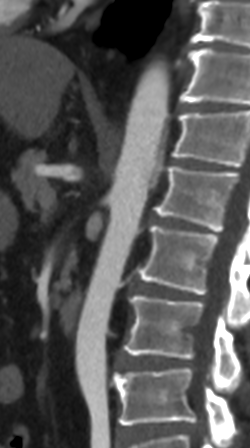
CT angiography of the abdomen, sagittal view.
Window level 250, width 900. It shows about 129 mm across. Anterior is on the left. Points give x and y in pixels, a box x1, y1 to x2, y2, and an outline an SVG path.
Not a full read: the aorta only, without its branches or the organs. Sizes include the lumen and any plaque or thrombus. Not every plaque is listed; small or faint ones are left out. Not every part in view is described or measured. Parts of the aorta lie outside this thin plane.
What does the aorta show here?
Aorta from the diaphragm to the abdominal part outline M156 61H160L166 68L168 82L169 117L166 120V135L163 143V168L147 193L149 199L140 217L139 231L132 242L106 231L110 210L104 201L113 183L112 174L121 153L126 121L137 92V86L144 73Z: part of a dissection that this cut does not show well, up to about 22 mm wide on this picture. False lumen: (x=159, y=164), near 230 HU.
Abdominal aorta outline M106 232L131 241V247L123 266L121 284L114 293L107 324L108 332L105 336L107 399L86 400L76 372V332Z: single lumen, without aneurysm or stenosis, up to about 16 mm wide on this picture.